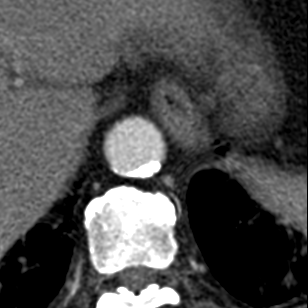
CT angiography of the chest, axial slice.
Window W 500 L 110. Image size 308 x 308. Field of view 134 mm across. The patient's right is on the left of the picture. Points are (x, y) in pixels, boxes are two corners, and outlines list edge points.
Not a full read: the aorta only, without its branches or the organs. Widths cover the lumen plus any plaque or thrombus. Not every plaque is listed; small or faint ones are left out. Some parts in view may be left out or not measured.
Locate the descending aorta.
Outline (134, 118) (149, 122) (160, 133) (163, 142) (160, 166) (150, 176) (121, 174) (112, 168) (104, 153) (109, 133) (120, 122).
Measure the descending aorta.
26 x 25 mm.
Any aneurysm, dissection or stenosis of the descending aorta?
Single lumen, without aneurysm or stenosis.
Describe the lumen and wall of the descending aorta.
Contrast-filled lumen: (132, 143). Wall calcification: (147, 172), along the posterior wall.